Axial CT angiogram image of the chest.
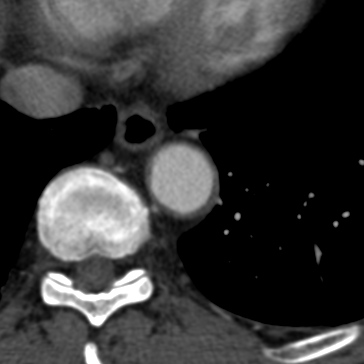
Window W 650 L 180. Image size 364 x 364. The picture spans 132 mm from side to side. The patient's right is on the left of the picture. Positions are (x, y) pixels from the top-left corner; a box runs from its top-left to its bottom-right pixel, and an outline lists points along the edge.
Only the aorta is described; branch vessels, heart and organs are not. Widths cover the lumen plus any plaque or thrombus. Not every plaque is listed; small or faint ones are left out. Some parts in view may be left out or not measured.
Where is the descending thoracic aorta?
Outline (168, 139) (189, 139) (199, 145) (217, 176) (217, 199) (212, 208) (198, 218) (171, 216) (161, 208) (152, 192) (148, 180) (148, 159) (154, 149).
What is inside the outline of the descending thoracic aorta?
Patent lumen: outline (173, 145) (184, 145) (197, 151) (212, 173) (208, 197) (197, 208) (187, 212) (174, 210) (162, 203) (150, 186) (154, 158). Non-calcified plaque or thrombus: (167, 144), on the right anterior side; (175, 214), on the posterior side; outline (213, 186) (217, 188) (217, 199) (212, 208) (198, 218) (188, 218) (187, 213) (205, 203), on the left posterior side.
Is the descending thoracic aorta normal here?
No aneurysm, dissection or stenosis.
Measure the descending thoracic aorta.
About 24 mm wide, cut at a slant.